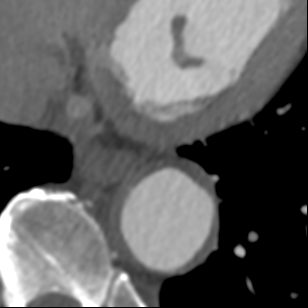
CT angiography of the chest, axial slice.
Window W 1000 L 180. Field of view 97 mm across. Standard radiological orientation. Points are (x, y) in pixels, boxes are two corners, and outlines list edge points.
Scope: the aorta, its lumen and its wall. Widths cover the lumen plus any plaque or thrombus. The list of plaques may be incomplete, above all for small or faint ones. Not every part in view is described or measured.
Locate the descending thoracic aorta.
(122, 170)-(212, 269).
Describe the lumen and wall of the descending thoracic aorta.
Patent lumen: near 350 HU.
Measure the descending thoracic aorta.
Diameter about 30 mm.
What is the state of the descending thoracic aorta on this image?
No aneurysm, dissection or stenosis.